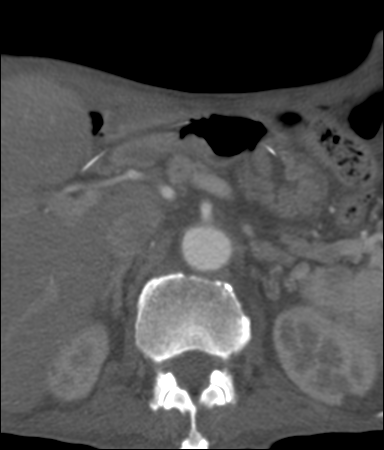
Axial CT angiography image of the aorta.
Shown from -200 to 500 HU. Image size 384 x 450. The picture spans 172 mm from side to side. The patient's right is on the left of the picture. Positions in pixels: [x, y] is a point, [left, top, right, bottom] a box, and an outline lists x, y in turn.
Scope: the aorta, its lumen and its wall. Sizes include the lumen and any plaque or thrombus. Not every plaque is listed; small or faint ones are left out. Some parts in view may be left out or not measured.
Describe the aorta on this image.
Aorta: [183, 225, 230, 269]
- finding: single lumen, without aneurysm or stenosis
- size: 22 x 20 mm